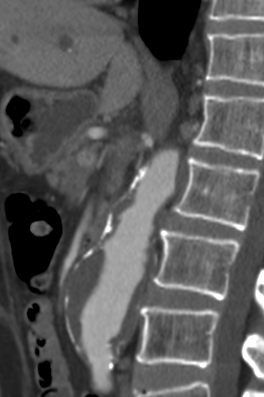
CT angiography of the abdomen, sagittal view.
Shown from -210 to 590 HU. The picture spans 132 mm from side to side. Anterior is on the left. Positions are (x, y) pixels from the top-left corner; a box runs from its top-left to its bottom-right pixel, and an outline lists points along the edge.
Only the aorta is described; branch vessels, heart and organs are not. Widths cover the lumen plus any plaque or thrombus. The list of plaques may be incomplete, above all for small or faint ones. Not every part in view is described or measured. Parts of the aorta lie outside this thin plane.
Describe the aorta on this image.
Abdominal aorta: (128, 152)-(186, 198)
- finding: no aneurysm, dissection or stenosis
- size: greatest width here about 19 mm
- patent lumen: outline (162, 152) (176, 153) (174, 188) (166, 198) (140, 198) (137, 195) (140, 182) (155, 157) (159, 157)
- non-calcified plaque or thrombus: outline (178, 154) (183, 155) (182, 168) (184, 171) (182, 185) (176, 188) (175, 172), about 50 HU
- calcified plaque: (142, 173)
Abdominal aorta: outline (136, 191) (140, 199) (164, 199) (152, 245) (156, 261) (146, 274) (142, 305) (135, 307) (135, 328) (120, 345) (117, 361) (112, 368) (88, 368) (66, 330) (68, 288) (64, 284) (98, 241) (106, 215) (116, 208) (110, 205)
- finding: aneurysm
- size: greatest width here about 36 mm
- patent lumen: outline (138, 198) (163, 201) (152, 215) (142, 275) (130, 294) (119, 330) (105, 345) (110, 351) (105, 367) (94, 368) (82, 340) (82, 313) (100, 283) (106, 259) (104, 244) (119, 225) (120, 214), near 300 HU
- non-calcified plaque or thrombus: outline (102, 248) (105, 259) (99, 283) (87, 299) (80, 317) (81, 340) (87, 353) (88, 358) (86, 359) (81, 357) (80, 348) (70, 333) (68, 318) (65, 316) (69, 303) (66, 295) (68, 288) (65, 284) (80, 262) (96, 249); outline (123, 199) (132, 199) (133, 203) (119, 214) (119, 223) (113, 225) (110, 210) (115, 209) (115, 205); outline (159, 207) (162, 212) (155, 227) (155, 237) (151, 239) (155, 250) (152, 255) (154, 265) (145, 274) (141, 305) (135, 307) (135, 328) (124, 341) (116, 342) (120, 345) (117, 348) (109, 340) (120, 330) (131, 294) (144, 273) (152, 219)
- calcified plaque: (107, 229); (110, 365)